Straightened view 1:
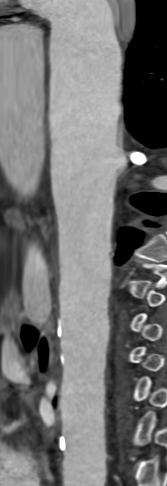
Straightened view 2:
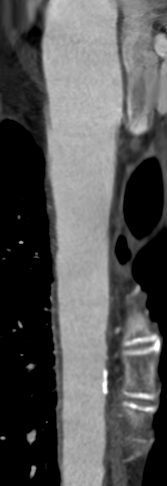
CT angiography: the aorta straightened along its center line, two perpendicular views.
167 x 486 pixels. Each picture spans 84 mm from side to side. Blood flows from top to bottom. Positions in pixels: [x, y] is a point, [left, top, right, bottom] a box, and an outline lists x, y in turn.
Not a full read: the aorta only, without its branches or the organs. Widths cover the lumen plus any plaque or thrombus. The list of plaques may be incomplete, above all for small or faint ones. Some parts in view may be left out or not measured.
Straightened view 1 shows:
Aorta from the ascending part to the descending thoracic part outline [20, 0, 105, 0, 117, 7, 111, 11, 121, 54, 117, 123, 127, 161, 115, 179, 112, 196, 103, 485, 63, 485, 64, 452, 59, 449, 63, 365, 56, 334, 61, 274, 48, 116, 52, 29, 46, 17, 17, 2]: borderline in width in the ascending part, below aneurysm size; no dissection or stenosis, up to about 36 mm wide on this picture. Calcified plaque: [59, 332]; [62, 359]; [62, 445].
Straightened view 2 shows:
Aorta from the ascending part to the descending thoracic part outline [50, 0, 116, 0, 121, 10, 115, 25, 123, 95, 122, 117, 115, 132, 114, 176, 106, 227, 108, 308, 104, 341, 108, 393, 103, 410, 105, 444, 101, 485, 63, 485, 64, 391, 56, 273, 58, 244, 49, 176, 49, 96, 42, 49]: borderline in width in the ascending part, below aneurysm size; no dissection or stenosis, greatest width here about 38 mm. Calcified plaque: [104, 385].
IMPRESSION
Borderline calibre of the ascending aorta. Atherosclerosis, with aortic wall calcification.